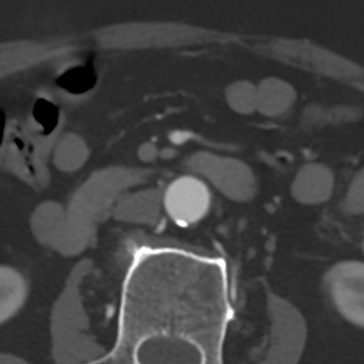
Transverse CT angiogram image through the abdomen.
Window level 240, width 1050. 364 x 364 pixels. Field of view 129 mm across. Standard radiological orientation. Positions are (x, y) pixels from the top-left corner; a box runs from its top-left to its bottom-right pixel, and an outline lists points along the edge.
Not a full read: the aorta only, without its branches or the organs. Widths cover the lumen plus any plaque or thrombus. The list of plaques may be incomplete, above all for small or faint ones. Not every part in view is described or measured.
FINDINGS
Abdominal aorta (164, 176)-(209, 226): no aneurysm, dissection or stenosis, 18 x 16 mm. Contrast-filled lumen: near 430 HU. Calcified plaque: (181, 223), on the posterior side.
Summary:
No aneurysm, dissection or stenosis here. Atherosclerosis, with calcified plaque.